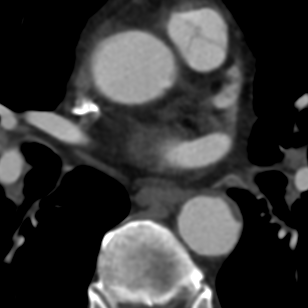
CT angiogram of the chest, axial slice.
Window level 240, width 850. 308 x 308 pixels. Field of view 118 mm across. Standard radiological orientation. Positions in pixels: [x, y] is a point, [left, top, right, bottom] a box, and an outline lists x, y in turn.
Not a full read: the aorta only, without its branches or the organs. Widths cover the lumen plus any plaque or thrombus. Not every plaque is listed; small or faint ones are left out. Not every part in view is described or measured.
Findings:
Proximal ascending aorta outline [125, 31, 150, 33, 172, 53, 175, 77, 168, 95, 159, 95, 140, 104, 126, 104, 112, 100, 98, 90, 91, 72, 91, 56, 102, 40]: single lumen, without aneurysm or stenosis, 33 x 28 mm.
Descending thoracic aorta outline [203, 188, 217, 188, 226, 192, 234, 200, 243, 221, 243, 231, 226, 253, 197, 253, 185, 243, 178, 231, 178, 216, 183, 204, 190, 195]: not aneurysmal, dissected or narrowed, about 25 mm across. Non-calcified plaque or thrombus: outline [203, 188, 217, 188, 226, 192, 236, 204, 238, 217, 232, 215, 230, 207, 220, 196, 196, 193], on the left anterior side, near 60 HU.
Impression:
No aneurysm, dissection or stenosis here. Atherosclerosis, with non-calcified plaque or thrombus.